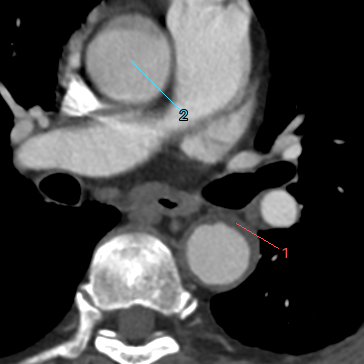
Axial CT angiogram image of the chest.
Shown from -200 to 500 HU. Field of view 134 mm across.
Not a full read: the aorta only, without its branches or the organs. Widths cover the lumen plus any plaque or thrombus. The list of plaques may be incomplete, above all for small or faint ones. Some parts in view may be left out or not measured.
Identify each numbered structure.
1. Non-calcified wall material in the descending thoracic aorta.
2. Patent lumen of the proximal ascending aorta.
No aneurysm, dissection or stenosis here. Atherosclerosis, with non-calcified plaque or thrombus.